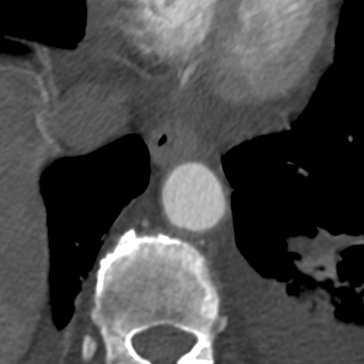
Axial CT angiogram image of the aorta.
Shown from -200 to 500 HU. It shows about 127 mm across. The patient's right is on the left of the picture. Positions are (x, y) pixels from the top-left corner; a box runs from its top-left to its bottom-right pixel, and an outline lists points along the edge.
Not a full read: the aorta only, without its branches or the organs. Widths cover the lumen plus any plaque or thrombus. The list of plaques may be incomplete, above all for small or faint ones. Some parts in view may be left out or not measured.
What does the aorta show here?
Aorta (157, 161)-(227, 231): no aneurysm, dissection or stenosis, 25 x 24 mm. Contrast-filled lumen: near 300 HU.